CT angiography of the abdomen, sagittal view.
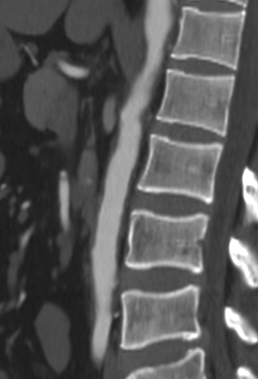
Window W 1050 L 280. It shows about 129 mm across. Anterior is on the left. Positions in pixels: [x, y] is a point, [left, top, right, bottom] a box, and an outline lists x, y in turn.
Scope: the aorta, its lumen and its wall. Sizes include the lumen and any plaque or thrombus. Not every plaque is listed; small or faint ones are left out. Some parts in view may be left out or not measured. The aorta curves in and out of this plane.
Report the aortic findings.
Aorta from the descending thoracic part to the abdominal part: outline [141, 0, 178, 0, 178, 11, 171, 15, 162, 58, 139, 115, 138, 153, 116, 240, 116, 311, 108, 338, 89, 338, 88, 282, 97, 215, 119, 140, 120, 112, 147, 58, 147, 15, 140, 13]
- finding: not aneurysmal, dissected or narrowed
- size: cut off-center by this plane
- non-calcified wall material: [92, 305]; [114, 303]; [143, 9]